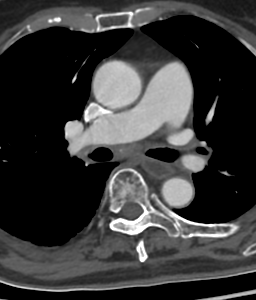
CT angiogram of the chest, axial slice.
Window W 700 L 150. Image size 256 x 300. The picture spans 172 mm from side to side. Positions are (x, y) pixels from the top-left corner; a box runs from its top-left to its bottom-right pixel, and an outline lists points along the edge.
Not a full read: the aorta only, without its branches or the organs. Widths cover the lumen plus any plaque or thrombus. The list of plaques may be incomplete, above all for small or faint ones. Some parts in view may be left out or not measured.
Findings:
Ascending aorta (93, 61)-(140, 107): no aneurysm, dissection or stenosis, measuring 33 by 30 mm. Lumen: near 320 HU.
Descending thoracic aorta (162, 178)-(192, 205): not aneurysmal, dissected or narrowed, about 20 mm across.
Summary:
No aneurysm, dissection or stenosis here.